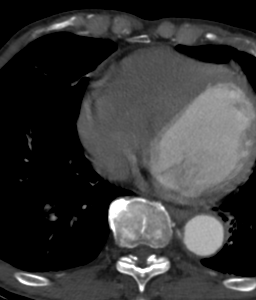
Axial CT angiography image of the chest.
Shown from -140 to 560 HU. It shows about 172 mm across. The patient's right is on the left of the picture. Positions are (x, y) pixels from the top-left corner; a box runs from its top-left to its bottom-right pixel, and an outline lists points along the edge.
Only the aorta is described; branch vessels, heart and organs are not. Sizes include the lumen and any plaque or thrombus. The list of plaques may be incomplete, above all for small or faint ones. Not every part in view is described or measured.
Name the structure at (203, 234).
Lumen of the descending aorta.
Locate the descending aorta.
(184, 215)-(223, 255).
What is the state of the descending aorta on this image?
Single lumen, without aneurysm or stenosis.
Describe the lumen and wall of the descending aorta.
Lumen: about 340 HU.
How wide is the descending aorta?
28 x 27 mm.